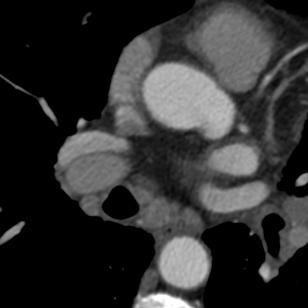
Axial CT angiogram image of the chest.
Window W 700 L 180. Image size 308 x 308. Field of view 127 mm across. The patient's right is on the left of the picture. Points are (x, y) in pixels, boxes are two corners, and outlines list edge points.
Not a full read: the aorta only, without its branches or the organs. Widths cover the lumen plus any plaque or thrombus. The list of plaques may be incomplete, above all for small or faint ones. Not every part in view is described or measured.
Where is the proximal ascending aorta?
(169, 89).
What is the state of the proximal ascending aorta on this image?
No dissection or stenosis seen.
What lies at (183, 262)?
Lumen of the descending aorta.
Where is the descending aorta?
Outline (173, 239) (191, 239) (203, 250) (206, 272) (196, 284) (178, 286) (175, 282) (168, 281) (161, 272) (161, 255).
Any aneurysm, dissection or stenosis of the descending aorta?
Not aneurysmal, dissected or narrowed.
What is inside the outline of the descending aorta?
Lumen: about 310 HU.
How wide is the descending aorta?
Diameter about 20 mm.